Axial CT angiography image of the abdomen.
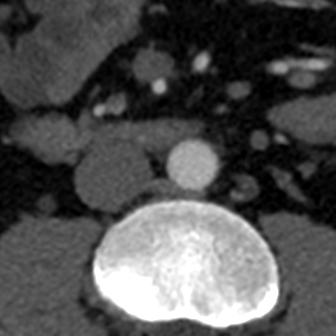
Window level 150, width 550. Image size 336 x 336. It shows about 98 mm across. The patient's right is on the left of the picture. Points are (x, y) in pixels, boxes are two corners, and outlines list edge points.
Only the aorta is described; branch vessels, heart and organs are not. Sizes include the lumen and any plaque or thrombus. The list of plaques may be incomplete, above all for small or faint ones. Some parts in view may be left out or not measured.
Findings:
Abdominal aorta outline (186, 142) (205, 145) (214, 156) (214, 171) (200, 187) (183, 187) (169, 173) (169, 157): unremarkable, about 13 mm across. Patent lumen: near 230 HU.
Impression:
Normal aorta here.